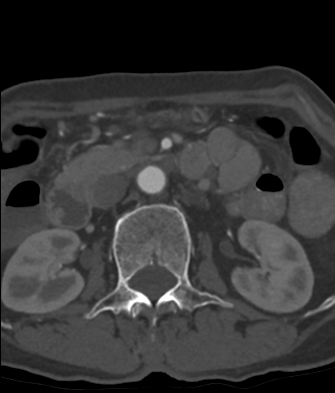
Transverse CT angiography image through the abdomen.
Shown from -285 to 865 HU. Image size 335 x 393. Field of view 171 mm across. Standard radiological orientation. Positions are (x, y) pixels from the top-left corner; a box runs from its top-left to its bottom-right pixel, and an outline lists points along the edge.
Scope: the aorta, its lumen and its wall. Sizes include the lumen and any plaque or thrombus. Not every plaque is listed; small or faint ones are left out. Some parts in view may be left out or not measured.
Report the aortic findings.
Abdominal aorta (139, 168)-(164, 192): not aneurysmal, dissected or narrowed, measuring 14 by 13 mm. Lumen: near 430 HU.